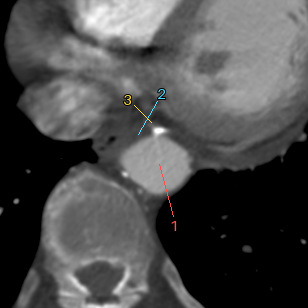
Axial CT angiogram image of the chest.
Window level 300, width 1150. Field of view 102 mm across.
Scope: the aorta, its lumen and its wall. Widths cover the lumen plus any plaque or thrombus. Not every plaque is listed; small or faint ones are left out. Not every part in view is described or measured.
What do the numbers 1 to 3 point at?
1. Contrast-filled lumen of the descending thoracic aorta.
2. Non-calcified wall material in the descending thoracic aorta.
3. Wall calcification in the descending thoracic aorta.
No aneurysm, dissection or stenosis here. Atherosclerosis, with calcified plaque and non-calcified plaque or thrombus.